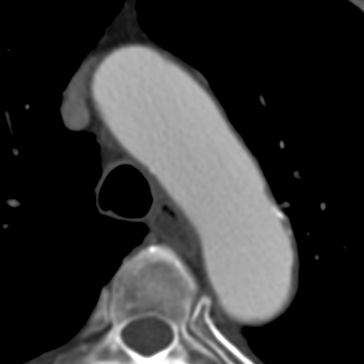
CT angiogram of the upper chest, axial slice.
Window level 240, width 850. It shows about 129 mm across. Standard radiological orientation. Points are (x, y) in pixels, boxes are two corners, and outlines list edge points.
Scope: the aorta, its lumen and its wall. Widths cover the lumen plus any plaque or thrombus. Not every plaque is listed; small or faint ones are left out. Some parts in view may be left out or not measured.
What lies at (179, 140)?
Patent lumen of the aortic arch.
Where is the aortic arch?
Outline (130, 47) (158, 54) (210, 98) (255, 166) (266, 198) (285, 213) (291, 249) (289, 287) (270, 316) (242, 320) (226, 310) (209, 276) (196, 225) (158, 175) (120, 142) (103, 117) (94, 97) (94, 77) (111, 54).
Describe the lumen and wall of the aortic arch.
Patent lumen: near 370 HU. Wall calcification: (279, 214).
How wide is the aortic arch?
Seen along its length, about 33 mm in width.
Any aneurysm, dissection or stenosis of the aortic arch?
Single lumen, without aneurysm or stenosis.